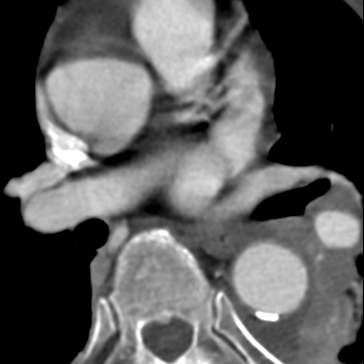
CT angiography of the chest, axial slice.
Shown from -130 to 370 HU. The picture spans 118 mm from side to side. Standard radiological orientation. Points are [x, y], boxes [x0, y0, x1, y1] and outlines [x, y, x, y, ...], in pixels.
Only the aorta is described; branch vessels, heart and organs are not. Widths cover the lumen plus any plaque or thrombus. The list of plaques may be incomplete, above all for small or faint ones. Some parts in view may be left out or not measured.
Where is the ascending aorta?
Outline [76, 62, 128, 62, 147, 73, 151, 81, 149, 107, 136, 131, 128, 137, 101, 131, 74, 131, 57, 114, 47, 97, 47, 78, 57, 68].
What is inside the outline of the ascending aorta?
Contrast-filled lumen: near 220 HU.
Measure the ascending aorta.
About 25 mm wide, cut at a slant.
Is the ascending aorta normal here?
Not aneurysmal, dissected or narrowed.
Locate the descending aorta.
Outline [261, 239, 293, 243, 307, 257, 312, 269, 312, 288, 307, 299, 293, 314, 280, 320, 265, 320, 251, 314, 236, 299, 232, 289, 236, 258, 251, 243].
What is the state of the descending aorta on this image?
Single lumen, without aneurysm or stenosis.
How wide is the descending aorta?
About 26 mm across.
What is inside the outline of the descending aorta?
Contrast-filled lumen: about 240 HU. Wall calcification: [273, 317], on the posterior side.